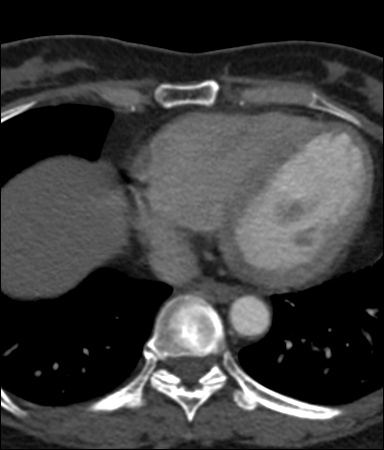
Transverse CT angiography image through the chest.
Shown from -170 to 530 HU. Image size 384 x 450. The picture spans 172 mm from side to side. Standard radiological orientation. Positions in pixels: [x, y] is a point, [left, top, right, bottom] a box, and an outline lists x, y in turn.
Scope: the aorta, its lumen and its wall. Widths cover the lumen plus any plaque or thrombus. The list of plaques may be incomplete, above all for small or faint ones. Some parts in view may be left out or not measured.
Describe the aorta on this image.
Descending thoracic aorta: [231, 297, 267, 333]
- finding: unremarkable
- size: diameter about 17 mm